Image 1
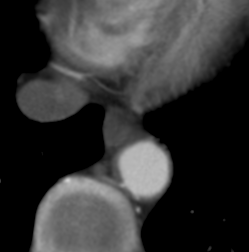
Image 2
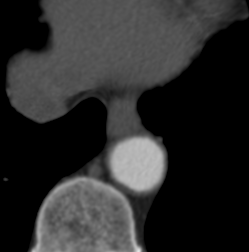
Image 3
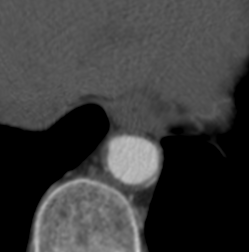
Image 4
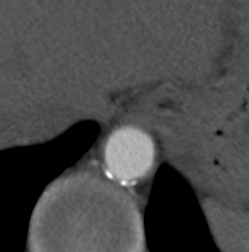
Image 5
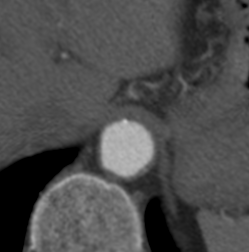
CT angiogram of the aorta, axial stack going downward.
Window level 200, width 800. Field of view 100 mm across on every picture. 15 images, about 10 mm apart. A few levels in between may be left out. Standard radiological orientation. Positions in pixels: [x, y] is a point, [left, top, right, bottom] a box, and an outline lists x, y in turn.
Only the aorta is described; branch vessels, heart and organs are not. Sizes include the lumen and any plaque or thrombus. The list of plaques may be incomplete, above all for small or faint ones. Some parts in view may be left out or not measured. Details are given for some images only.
Image 5. Aorta [102, 119, 153, 175]: no aneurysm, dissection or stenosis, diameter about 22 mm.
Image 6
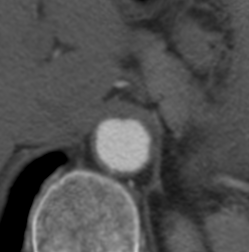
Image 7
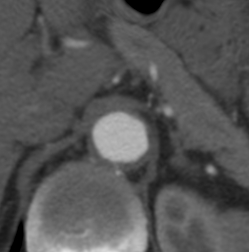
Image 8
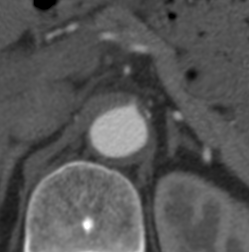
Image 8. Aorta [87, 94, 158, 165]: mild dilatation, measuring 29 by 29 mm. Patent lumen: [119, 132]. Non-calcified wall material: [126, 100], nearly circumferential.
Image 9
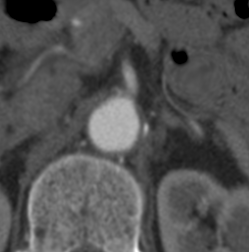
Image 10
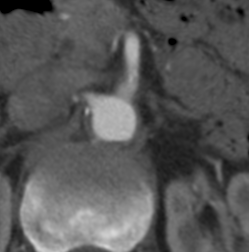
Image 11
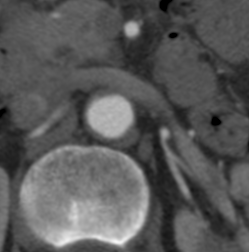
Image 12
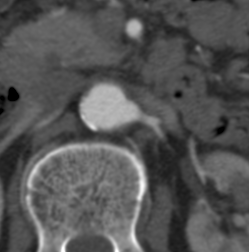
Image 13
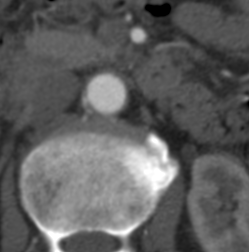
Image 11. Abdominal aorta [85, 93, 136, 143]: no aneurysm, dissection or stenosis, about 21 mm across. Patent lumen: [110, 116]. Non-calcified wall material: [122, 137], on the posterior side.
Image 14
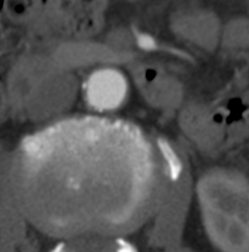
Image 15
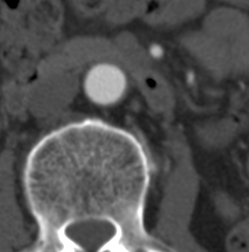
Image 15. Abdominal aorta [82, 56, 133, 107]: single lumen, without aneurysm or stenosis, 21 x 21 mm. Patent lumen: [105, 84]. Non-calcified wall material: [129, 79], along the left anterior wall.
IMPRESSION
Mild dilatation of the aorta, seen on image 8. No dissection or stenosis on these images. Atherosclerosis, with calcified and non-calcified wall material.